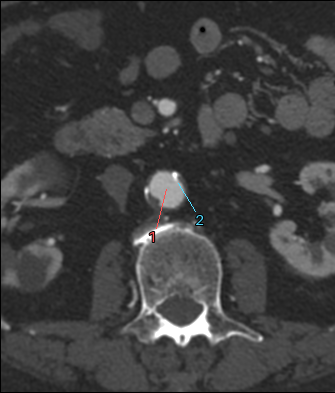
CT angiography of the abdomen, axial slice.
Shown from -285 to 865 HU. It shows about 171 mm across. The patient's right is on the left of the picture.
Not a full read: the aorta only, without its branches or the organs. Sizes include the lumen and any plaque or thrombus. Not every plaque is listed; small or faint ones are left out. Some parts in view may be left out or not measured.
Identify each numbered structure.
1. Contrast-filled lumen of the abdominal aorta.
2. Calcified plaque in the abdominal aorta.
No aneurysm, dissection or stenosis here. Calcified plaque.